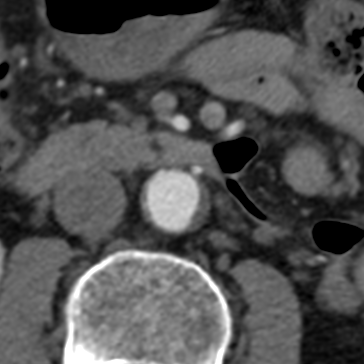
CT angiogram of the abdomen, axial slice.
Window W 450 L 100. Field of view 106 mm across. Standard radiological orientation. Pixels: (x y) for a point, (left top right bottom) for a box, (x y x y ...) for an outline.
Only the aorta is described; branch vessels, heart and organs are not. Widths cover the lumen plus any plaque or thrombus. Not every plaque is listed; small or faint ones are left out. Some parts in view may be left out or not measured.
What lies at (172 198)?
Lumen of the abdominal aorta.
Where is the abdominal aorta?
(142 166 207 232).
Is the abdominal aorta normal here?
No aneurysm, dissection or stenosis.
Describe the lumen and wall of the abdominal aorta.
Lumen: (172 198). Non-calcified plaque or thrombus: outline (197 177 207 189 207 209 187 229 185 222 192 216 199 195 194 180), on the left side.
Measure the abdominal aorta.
About 19 mm across.